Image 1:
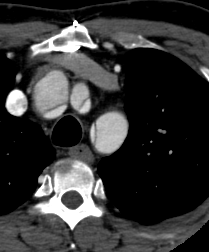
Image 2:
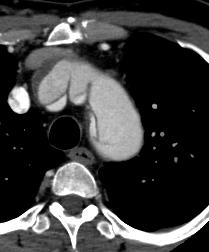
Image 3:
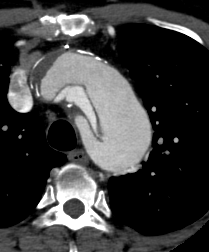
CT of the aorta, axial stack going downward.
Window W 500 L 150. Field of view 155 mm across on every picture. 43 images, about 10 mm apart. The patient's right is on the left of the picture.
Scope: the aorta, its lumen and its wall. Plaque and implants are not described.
Images 1 to 3: aortic arch.
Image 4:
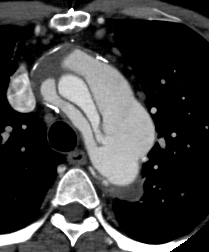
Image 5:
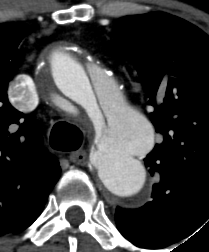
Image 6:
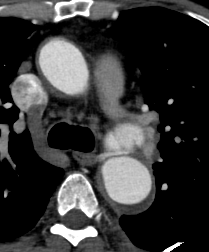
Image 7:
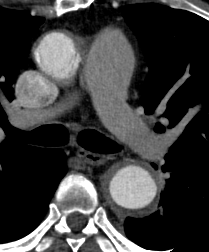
Images 4 to 7: ascending aorta, aortic arch and descending thoracic aorta.
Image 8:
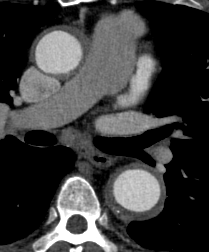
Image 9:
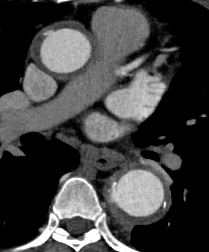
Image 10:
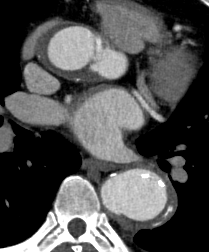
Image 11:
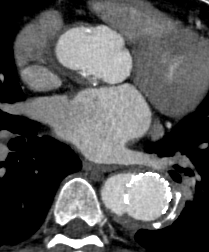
Images 8 to 11: ascending aorta and descending thoracic aorta.
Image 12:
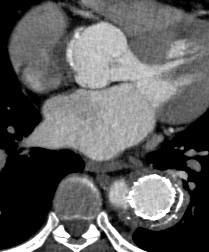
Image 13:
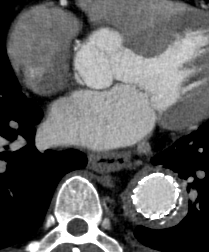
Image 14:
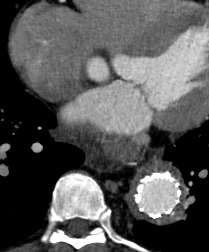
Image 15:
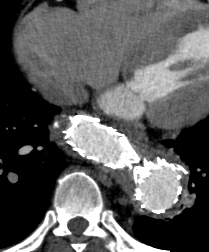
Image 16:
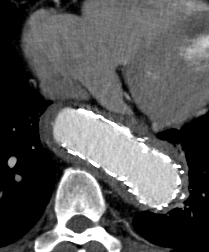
Images 12 to 16: proximal ascending aorta and descending thoracic aorta.
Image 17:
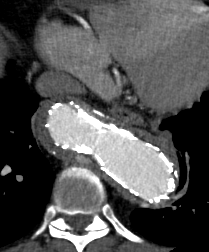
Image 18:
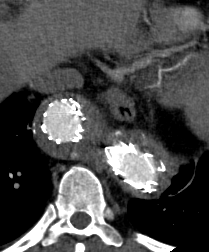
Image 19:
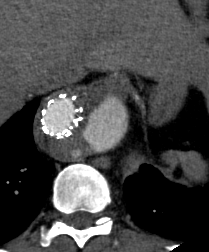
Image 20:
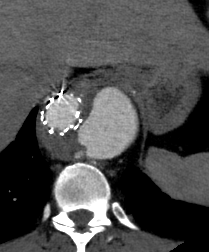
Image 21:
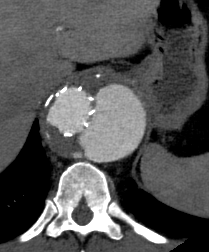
Images 17 to 21: descending thoracic aorta.
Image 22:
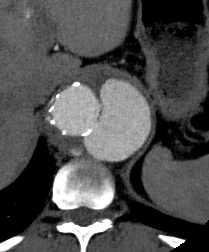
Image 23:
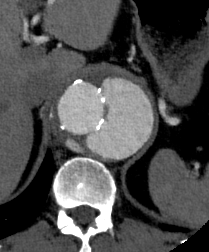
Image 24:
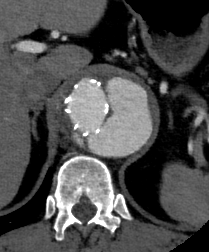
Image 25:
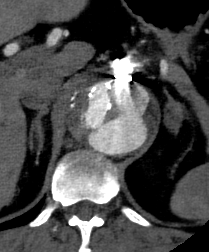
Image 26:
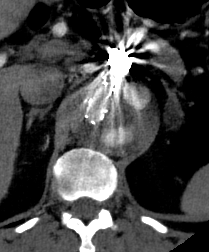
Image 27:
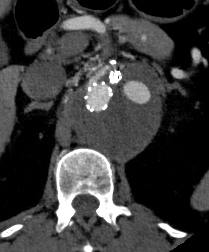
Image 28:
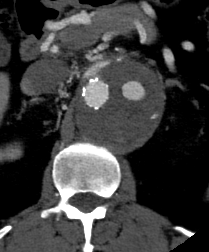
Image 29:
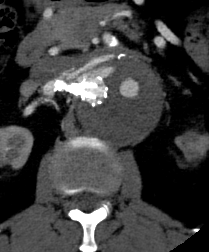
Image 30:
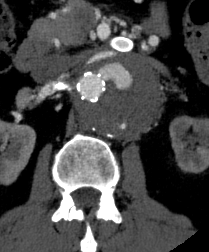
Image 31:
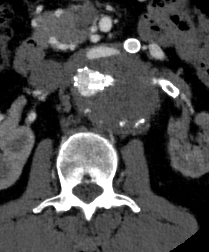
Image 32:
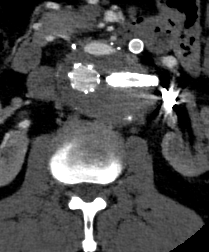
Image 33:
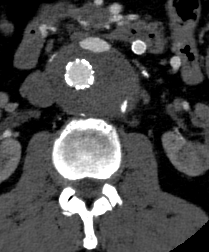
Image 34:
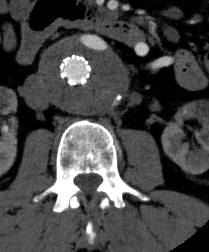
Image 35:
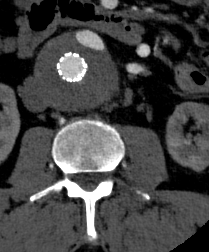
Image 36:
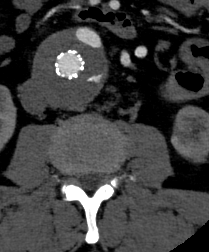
Images 32 to 36: abdominal aorta.
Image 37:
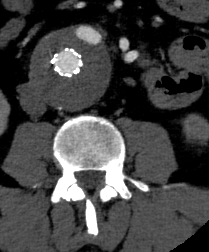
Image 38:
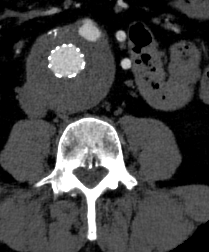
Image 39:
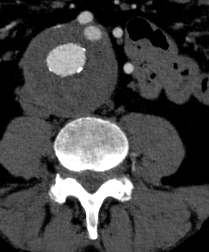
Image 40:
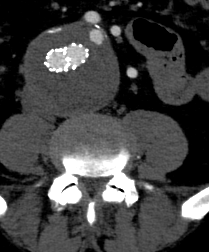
Images 37 to 40: abdominal aorta.
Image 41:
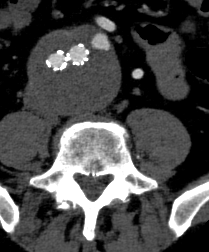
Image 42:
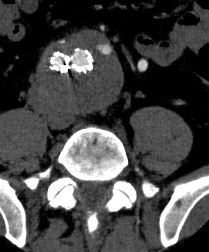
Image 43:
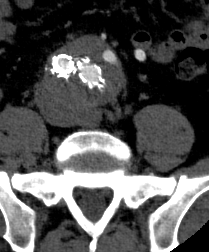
Images 41-43 pass through the abdominal aorta.
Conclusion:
Contrast-enhanced, arterial phase. Diagnosis for the scan as a whole: aortic aneurysm.